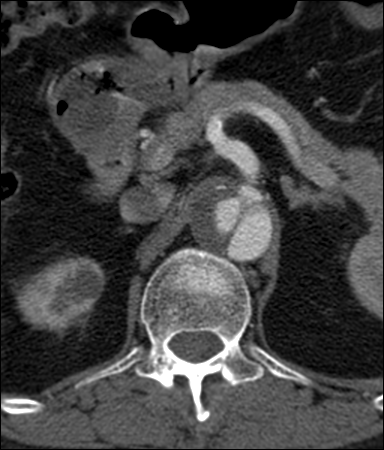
Axial CT angiogram image of the aorta.
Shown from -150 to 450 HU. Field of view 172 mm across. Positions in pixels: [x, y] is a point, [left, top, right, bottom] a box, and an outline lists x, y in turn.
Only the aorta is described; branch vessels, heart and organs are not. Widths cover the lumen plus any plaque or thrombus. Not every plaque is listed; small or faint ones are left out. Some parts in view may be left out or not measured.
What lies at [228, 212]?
False lumen of the aorta.
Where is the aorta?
[192, 183, 270, 260].
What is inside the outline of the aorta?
True lumen: outline [256, 205, 265, 209, 270, 219, 270, 238, 267, 247, 253, 258, 237, 260, 230, 257, 231, 240, 240, 222], on the left posterior side, about 260 HU. False lumen: outline [242, 186, 255, 189, 261, 200, 245, 205, 244, 199, 240, 203, 239, 216, 233, 227, 227, 231, 220, 231, 220, 220, 216, 219, 218, 203, 240, 197, 239, 190], on the anterior side, about 250 HU. Non-calcified wall material: [206, 227], on the right side; [265, 204], on the left anterior side.
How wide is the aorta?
Diameter about 36 mm.
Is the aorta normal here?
Dissected, with a true and a false lumen.